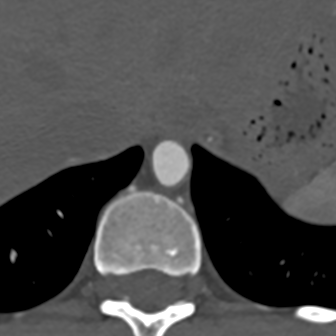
Transverse CT angiogram image through the aorta.
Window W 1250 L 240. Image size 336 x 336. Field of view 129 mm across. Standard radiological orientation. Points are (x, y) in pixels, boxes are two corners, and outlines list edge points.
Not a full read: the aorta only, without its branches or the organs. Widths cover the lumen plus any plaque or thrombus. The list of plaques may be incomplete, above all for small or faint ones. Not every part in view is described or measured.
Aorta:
Aorta (153, 142)-(187, 183): no aneurysm, dissection or stenosis, measuring 16 by 13 mm. Contrast-filled lumen: near 480 HU.
Impression:
No aneurysm, dissection or stenosis here.